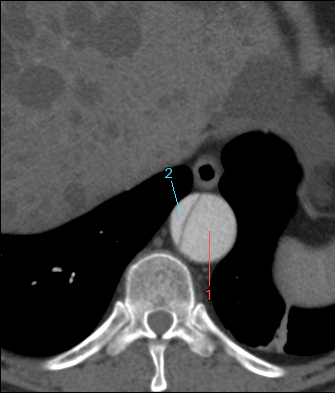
Axial CT angiography image of the chest.
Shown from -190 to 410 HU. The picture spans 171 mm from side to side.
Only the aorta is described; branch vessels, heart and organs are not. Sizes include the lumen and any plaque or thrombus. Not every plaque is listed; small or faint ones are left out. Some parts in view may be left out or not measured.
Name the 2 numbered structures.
1. False lumen of the descending thoracic aorta.
2. True lumen of the descending thoracic aorta.
Dissection of the descending thoracic aorta.